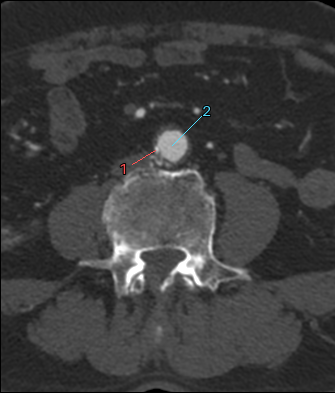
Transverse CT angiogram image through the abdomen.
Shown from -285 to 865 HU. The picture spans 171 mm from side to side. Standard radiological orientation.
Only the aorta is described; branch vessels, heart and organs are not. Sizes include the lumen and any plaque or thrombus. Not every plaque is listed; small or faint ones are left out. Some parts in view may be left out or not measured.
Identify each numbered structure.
1. Wall calcification in the abdominal aorta.
2. Lumen of the abdominal aorta.
No aneurysm, dissection or stenosis here. Calcified and non-calcified wall material.